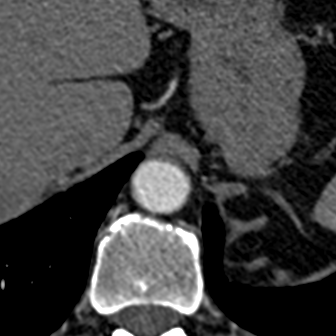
Transverse CT angiography image through the aorta.
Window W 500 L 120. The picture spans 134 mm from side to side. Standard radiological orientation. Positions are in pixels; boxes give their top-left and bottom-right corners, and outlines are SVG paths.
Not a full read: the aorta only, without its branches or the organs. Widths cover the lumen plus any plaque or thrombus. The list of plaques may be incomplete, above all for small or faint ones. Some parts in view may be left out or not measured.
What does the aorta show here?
Aorta: x1=134 y1=162 x2=186 y2=211
- finding: not aneurysmal, dissected or narrowed
- size: diameter about 21 mm
- lumen: about 240 HU